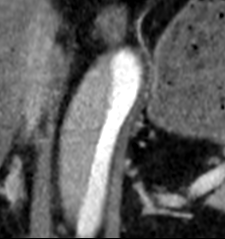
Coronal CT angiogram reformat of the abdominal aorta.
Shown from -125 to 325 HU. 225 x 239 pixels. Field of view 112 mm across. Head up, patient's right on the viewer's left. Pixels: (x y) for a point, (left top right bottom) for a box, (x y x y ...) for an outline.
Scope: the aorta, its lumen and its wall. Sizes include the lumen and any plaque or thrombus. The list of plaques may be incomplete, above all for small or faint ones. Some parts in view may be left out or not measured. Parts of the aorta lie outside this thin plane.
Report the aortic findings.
Aorta outline (119 49 128 49 136 57 141 82 136 99 116 135 91 236 75 236 78 232 73 227 76 225 65 223 65 202 61 198 58 165 62 130 68 123 66 115 88 72 107 54 115 54): dissected, with a true and a false lumen, up to about 26 mm wide on this picture. True lumen: (86 94), about 160 HU. False lumen: outline (119 49 128 49 136 57 141 82 136 99 119 127 107 162 106 183 96 224 90 234 80 236 81 207 88 191 96 144 105 118 103 114 108 111 107 99 113 88 111 57), near 320 HU.